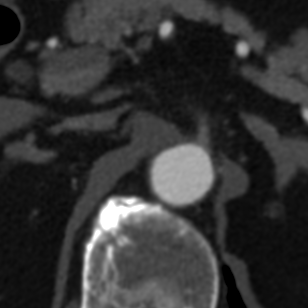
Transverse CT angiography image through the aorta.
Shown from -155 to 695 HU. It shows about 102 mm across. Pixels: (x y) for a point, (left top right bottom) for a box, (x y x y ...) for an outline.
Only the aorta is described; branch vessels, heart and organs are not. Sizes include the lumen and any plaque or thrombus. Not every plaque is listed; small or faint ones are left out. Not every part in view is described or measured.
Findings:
Aorta (152 143 211 205): not aneurysmal, dissected or narrowed, 22 x 20 mm. Patent lumen: about 400 HU.
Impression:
No aneurysm, dissection or stenosis here.